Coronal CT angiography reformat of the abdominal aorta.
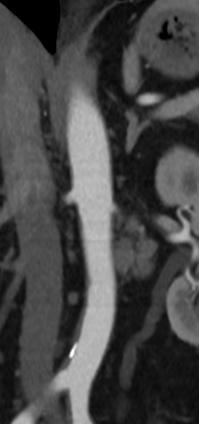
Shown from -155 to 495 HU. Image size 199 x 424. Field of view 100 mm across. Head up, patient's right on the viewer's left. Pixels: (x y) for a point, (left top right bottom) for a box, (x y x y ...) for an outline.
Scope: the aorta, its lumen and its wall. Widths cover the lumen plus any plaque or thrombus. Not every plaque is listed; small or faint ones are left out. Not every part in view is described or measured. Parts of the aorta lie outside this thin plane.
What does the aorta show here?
[{"segment": "abdominal aorta", "location": "outline (78 98 88 100 94 108 105 141 111 202 107 241 113 311 105 346 87 387 55 387 59 373 71 364 70 352 82 336 92 282 83 220 72 191 75 175 68 134 72 101)", "finding": "not aneurysmal, dissected or narrowed", "size": "up to about 18 mm wide on this picture", "calcified plaque": "(72 353)"}]